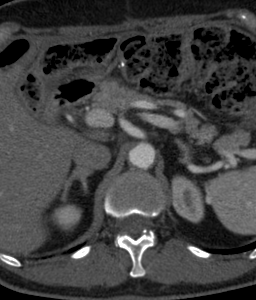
Axial CT angiography image of the aorta.
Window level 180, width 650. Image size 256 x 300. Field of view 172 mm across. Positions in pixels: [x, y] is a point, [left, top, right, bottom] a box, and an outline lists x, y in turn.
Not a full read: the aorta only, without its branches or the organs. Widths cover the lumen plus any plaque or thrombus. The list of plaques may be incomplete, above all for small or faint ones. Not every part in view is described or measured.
Aorta:
Aorta [127, 142, 154, 168]: no aneurysm, dissection or stenosis, measuring 19 by 18 mm.
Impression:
No aneurysm, dissection or stenosis here.